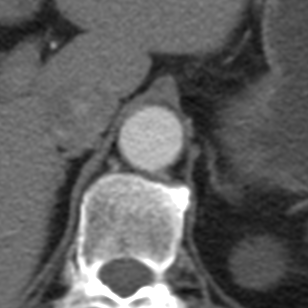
Transverse CT angiogram image through the aorta.
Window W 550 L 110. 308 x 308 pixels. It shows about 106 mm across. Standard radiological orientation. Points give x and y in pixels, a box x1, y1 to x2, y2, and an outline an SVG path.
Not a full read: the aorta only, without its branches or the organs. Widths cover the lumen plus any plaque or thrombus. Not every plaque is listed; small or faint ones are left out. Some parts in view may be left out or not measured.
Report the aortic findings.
[{"segment": "aorta", "location": "outline M148 107H158L170 113L180 129V147L166 163L154 169L133 163L123 147V127Z", "finding": "normal", "size": "measuring 21 by 20 mm"}]